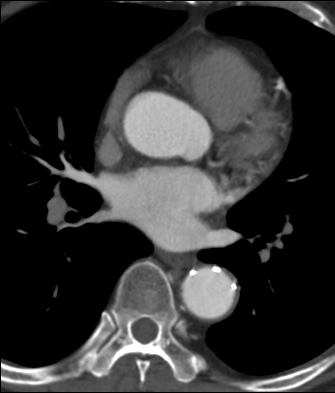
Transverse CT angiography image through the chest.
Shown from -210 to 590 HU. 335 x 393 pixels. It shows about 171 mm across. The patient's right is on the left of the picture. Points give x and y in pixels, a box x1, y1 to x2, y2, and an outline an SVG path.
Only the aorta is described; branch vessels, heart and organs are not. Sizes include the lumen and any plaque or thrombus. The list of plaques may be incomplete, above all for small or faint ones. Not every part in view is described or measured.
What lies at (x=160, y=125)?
Contrast-filled lumen of the proximal ascending aorta.
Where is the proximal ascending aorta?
x1=123 y1=92 x2=210 y2=159.
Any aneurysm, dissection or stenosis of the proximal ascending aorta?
Single lumen, without dissection or stenosis; this cut does not show the true width.
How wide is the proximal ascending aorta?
Short axis about 32 mm (oblique cut).
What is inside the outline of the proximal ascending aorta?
Contrast-filled lumen: near 360 HU.
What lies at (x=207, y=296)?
Contrast-filled lumen of the descending thoracic aorta.
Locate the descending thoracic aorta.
x1=183 y1=267 x2=232 y2=317.
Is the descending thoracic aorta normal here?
Not aneurysmal, dissected or narrowed.
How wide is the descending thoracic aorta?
26 x 25 mm.
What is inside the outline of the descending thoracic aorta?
Contrast-filled lumen: about 380 HU.